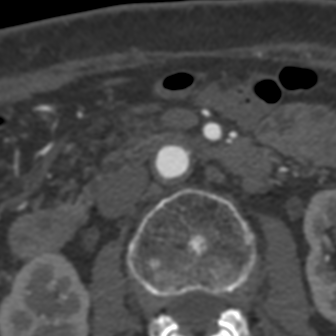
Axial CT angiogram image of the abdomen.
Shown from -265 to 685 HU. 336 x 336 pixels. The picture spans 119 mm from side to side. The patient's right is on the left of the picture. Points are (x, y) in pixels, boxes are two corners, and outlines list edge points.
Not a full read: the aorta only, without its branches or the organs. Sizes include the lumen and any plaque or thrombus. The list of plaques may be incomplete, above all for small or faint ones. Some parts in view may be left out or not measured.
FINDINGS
Abdominal aorta (152, 141)-(193, 182): not aneurysmal, dissected or narrowed, 16 x 14 mm. Patent lumen: outline (166, 145) (178, 145) (189, 151) (187, 170) (174, 178) (160, 176) (154, 164) (156, 154).
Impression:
No aneurysm, dissection or stenosis here.